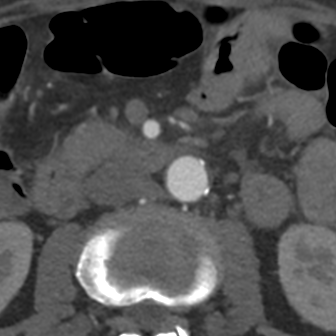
CT angiography of the abdomen, axial slice.
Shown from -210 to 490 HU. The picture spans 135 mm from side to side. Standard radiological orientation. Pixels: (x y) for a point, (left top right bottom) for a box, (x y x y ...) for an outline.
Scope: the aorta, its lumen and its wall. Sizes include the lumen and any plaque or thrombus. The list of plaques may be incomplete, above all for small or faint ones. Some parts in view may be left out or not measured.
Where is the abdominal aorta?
Outline (181 157 202 161 210 169 213 186 207 196 181 200 169 189 167 173).
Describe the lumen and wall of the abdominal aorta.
Contrast-filled lumen: near 290 HU. Non-calcified plaque or thrombus: (209 175), on the left side. Calcified plaque: (206 191), on the left posterior side.
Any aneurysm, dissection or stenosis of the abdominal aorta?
No aneurysm, dissection or stenosis.
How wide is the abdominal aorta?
Measuring 19 by 17 mm.